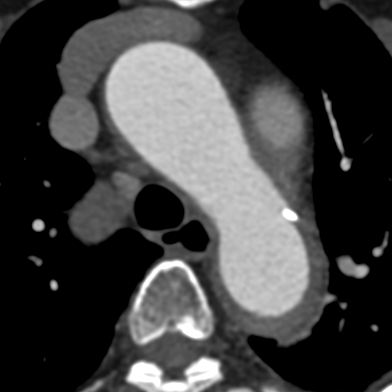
Axial CT angiogram image of the upper chest.
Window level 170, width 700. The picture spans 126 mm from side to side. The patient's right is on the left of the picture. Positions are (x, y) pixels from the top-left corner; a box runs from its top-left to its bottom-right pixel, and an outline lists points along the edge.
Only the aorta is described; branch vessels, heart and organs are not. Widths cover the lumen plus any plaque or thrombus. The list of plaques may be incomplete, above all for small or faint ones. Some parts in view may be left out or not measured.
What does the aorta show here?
Aortic arch: outline (149, 41) (176, 43) (208, 65) (235, 112) (252, 159) (279, 194) (300, 207) (302, 224) (321, 253) (323, 280) (315, 307) (298, 328) (258, 333) (238, 326) (226, 314) (205, 276) (207, 259) (220, 242) (213, 219) (142, 157) (111, 117) (111, 60) (117, 52)
- finding: mildly dilated
- size: cut lengthwise, about 36 mm wide
- patent lumen: near 350 HU
- non-calcified wall material: (273, 325)